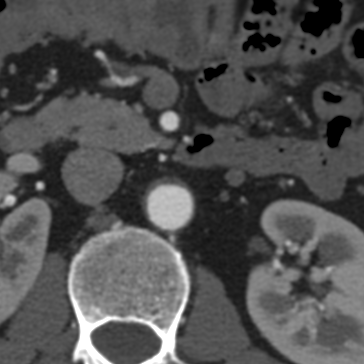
Transverse CT angiography image through the abdomen.
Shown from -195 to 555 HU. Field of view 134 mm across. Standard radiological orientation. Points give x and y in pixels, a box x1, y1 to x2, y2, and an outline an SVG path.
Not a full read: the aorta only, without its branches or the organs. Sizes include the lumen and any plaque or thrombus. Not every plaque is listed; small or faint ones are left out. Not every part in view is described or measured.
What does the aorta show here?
Abdominal aorta outline M159 176H178L192 190L191 214L174 229L152 224L142 212V191Z: not aneurysmal, dissected or narrowed, about 20 mm across. Contrast-filled lumen: (x=170, y=206), near 360 HU. Non-calcified plaque or thrombus: (x=164, y=180), on the right anterior side.